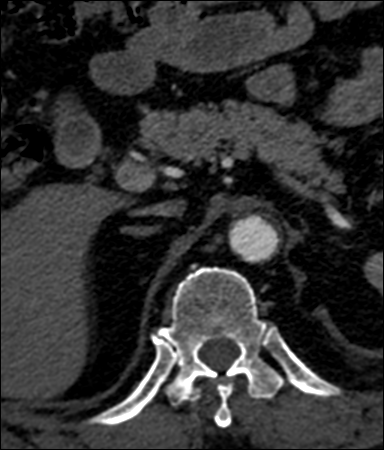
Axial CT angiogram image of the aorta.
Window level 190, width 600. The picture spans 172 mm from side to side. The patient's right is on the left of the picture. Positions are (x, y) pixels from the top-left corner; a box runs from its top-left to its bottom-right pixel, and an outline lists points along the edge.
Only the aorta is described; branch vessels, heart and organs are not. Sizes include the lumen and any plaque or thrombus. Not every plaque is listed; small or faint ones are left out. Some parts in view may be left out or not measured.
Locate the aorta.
(231, 213)-(281, 258).
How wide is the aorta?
About 22 mm across.
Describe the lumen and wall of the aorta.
Contrast-filled lumen: outline (253, 218) (259, 218) (260, 224) (269, 227) (275, 234) (275, 245) (264, 257) (247, 258) (231, 243) (233, 229) (238, 223). Non-calcified plaque or thrombus: outline (258, 213) (270, 216) (278, 224) (281, 239) (276, 237) (268, 225) (261, 223), on the left anterior side, near 30 HU.
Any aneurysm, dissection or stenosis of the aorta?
Single lumen, without aneurysm or stenosis.